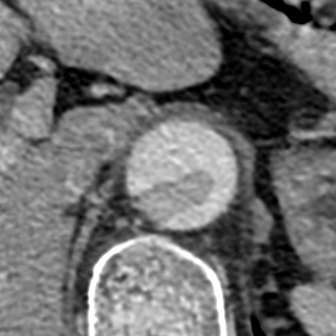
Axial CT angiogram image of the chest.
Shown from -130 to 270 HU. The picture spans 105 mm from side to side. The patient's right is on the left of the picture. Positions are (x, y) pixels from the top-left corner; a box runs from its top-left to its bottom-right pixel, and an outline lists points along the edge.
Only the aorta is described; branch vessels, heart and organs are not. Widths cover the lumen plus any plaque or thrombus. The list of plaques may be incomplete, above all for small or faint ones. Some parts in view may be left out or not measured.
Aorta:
Descending aorta outline (168, 121) (197, 121) (205, 125) (227, 143) (234, 156) (236, 182) (231, 197) (218, 215) (196, 228) (165, 228) (136, 204) (127, 188) (127, 160) (134, 145) (160, 123): dissected, with a true and a false lumen, measuring 34 by 34 mm. True lumen: outline (201, 171) (212, 175) (208, 179) (212, 191) (200, 200) (189, 194) (189, 204) (160, 219) (152, 215) (156, 208) (149, 212) (140, 207) (150, 192) (164, 192) (171, 198) (169, 191) (177, 188) (177, 181) (188, 181) (194, 175) (198, 179), on the posterior side. False lumen: (177, 149), nearly circumferential, near 170 HU.
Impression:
Dissection of the descending aorta.